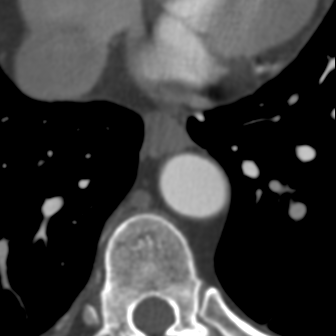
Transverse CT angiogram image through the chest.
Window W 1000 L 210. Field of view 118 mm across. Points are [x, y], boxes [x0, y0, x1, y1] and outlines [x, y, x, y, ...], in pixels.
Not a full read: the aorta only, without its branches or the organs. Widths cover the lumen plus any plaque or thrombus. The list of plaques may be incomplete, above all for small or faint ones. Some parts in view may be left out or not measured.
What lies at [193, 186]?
Lumen of the descending thoracic aorta.
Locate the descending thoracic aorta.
Outline [178, 154, 206, 158, 222, 174, 226, 182, 226, 201, 216, 213, 208, 217, 189, 217, 176, 211, 164, 199, 160, 174, 166, 162].
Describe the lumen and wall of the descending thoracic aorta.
Lumen: about 430 HU.
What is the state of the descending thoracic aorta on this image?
Unremarkable.
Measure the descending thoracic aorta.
Measuring 25 by 21 mm.